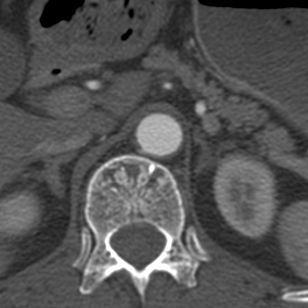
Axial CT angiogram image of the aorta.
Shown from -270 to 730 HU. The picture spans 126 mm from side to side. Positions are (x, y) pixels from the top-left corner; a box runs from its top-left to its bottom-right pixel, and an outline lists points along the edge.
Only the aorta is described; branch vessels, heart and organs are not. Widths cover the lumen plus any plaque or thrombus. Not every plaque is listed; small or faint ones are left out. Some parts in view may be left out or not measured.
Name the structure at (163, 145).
Patent lumen of the aorta.
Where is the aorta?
(138, 115)-(180, 154).
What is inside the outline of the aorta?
Patent lumen: about 410 HU.
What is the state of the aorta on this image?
No aneurysm, dissection or stenosis.
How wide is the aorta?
Measuring 18 by 16 mm.